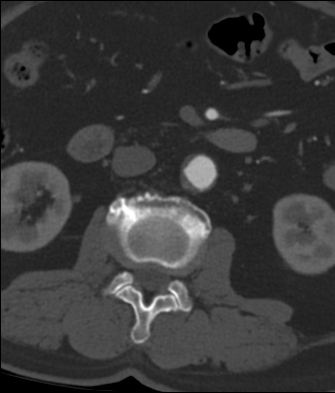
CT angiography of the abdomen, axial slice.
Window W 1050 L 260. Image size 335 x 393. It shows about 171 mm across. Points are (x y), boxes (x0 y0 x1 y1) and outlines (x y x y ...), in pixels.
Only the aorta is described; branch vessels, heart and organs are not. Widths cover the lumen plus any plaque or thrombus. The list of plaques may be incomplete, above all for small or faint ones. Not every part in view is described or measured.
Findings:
Abdominal aorta (182 156 215 190): not aneurysmal, dissected or narrowed, diameter about 18 mm. Patent lumen: outline (198 156 207 157 215 169 215 176 210 184 198 188 187 178 184 171 187 165). Non-calcified wall material: (188 184), along the right posterior wall.
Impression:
No aneurysm, dissection or stenosis here. Atherosclerosis, with non-calcified plaque or thrombus.